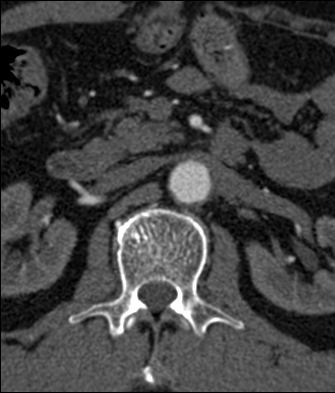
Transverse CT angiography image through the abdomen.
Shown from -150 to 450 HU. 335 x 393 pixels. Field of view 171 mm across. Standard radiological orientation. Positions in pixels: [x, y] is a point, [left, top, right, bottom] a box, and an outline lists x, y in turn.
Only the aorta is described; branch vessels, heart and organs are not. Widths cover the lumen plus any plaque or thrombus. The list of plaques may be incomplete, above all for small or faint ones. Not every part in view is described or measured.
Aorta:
Abdominal aorta outline [188, 162, 202, 165, 206, 169, 209, 179, 209, 190, 199, 201, 182, 201, 170, 189, 173, 172, 180, 165]: no aneurysm, dissection or stenosis, measuring 21 by 20 mm.
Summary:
No aneurysm, dissection or stenosis here.